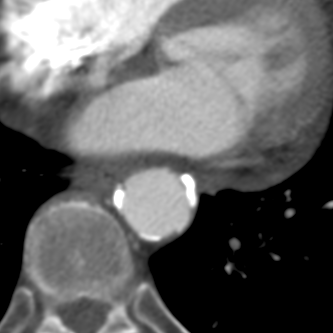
Axial CT angiography image of the chest.
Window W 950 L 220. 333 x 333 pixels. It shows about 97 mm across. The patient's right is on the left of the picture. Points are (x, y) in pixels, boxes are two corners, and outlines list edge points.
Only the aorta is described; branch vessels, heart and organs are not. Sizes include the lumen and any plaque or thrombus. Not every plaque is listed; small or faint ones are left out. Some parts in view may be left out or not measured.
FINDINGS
Descending thoracic aorta outline (149, 153) (166, 153) (186, 163) (200, 187) (200, 204) (190, 224) (165, 242) (142, 238) (127, 226) (113, 202) (116, 181) (127, 165): not aneurysmal, dissected or narrowed, 26 x 25 mm. Patent lumen: (153, 204). Non-calcified wall material: outline (149, 153) (178, 158) (182, 162) (179, 173) (148, 169) (122, 178) (127, 165), on the anterior side. Wall calcification: (118, 195), along the right wall; (154, 237), on the posterior side; (188, 181), on the left side.
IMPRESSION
No aneurysm, dissection or stenosis here. Atherosclerosis, with calcified plaque and non-calcified plaque or thrombus.